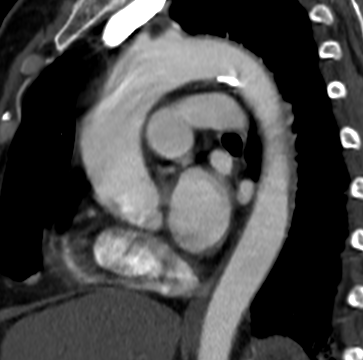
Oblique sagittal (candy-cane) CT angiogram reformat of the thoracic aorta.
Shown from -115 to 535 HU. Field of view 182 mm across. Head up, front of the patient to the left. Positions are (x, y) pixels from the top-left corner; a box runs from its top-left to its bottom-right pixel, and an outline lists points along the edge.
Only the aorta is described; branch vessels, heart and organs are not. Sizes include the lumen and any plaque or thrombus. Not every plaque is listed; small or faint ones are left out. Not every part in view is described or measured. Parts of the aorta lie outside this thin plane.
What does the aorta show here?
Aorta from the ascending part to the descending thoracic part (82, 35)-(291, 359): not aneurysmal, dissected or narrowed, greatest width here about 28 mm. Wall calcification: (233, 82).